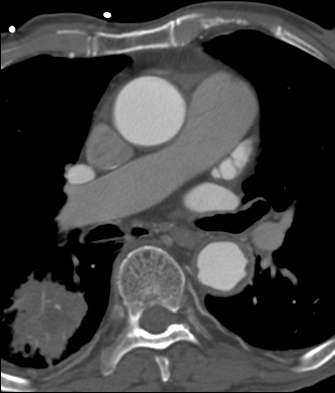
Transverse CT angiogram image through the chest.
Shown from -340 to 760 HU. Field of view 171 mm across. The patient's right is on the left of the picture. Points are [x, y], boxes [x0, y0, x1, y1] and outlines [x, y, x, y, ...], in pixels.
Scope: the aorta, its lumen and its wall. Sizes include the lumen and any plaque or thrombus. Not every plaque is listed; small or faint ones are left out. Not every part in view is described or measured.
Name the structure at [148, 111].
Lumen of the proximal ascending aorta.
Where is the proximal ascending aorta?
Outline [141, 77, 155, 77, 165, 81, 182, 99, 184, 114, 180, 126, 169, 138, 161, 142, 136, 143, 129, 140, 119, 130, 115, 118, 115, 105, 122, 90, 129, 83].
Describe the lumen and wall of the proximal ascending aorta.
Lumen: near 460 HU.
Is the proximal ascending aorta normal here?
Slightly wide (borderline), with no dissection or stenosis.
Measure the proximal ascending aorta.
Measuring 36 by 34 mm.
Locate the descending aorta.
Outline [215, 240, 237, 242, 245, 249, 251, 260, 248, 278, 233, 290, 210, 289, 200, 281, 195, 270, 195, 260, 200, 249].
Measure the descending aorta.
Measuring 29 by 26 mm.
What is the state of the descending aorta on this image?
Not aneurysmal, dissected or narrowed.
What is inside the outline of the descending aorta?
Lumen: about 440 HU. Non-calcified plaque or thrombus: outline [248, 261, 251, 262, 248, 278, 242, 285, 234, 289, 233, 287, 245, 275, 245, 265], along the left posterior wall, near 40 HU.